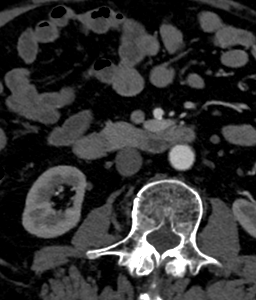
CT angiography of the abdomen, axial slice.
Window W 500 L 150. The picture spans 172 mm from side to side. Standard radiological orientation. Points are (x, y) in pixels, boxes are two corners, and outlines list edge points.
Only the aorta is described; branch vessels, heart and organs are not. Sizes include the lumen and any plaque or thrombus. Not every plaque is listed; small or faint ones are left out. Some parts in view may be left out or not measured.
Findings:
Abdominal aorta (169, 144)-(193, 169): single lumen, without aneurysm or stenosis, about 17 mm across. Lumen: about 240 HU.
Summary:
No aneurysm, dissection or stenosis here.